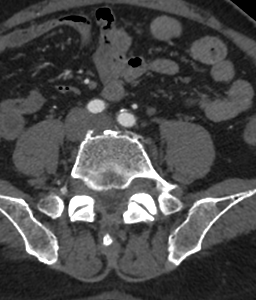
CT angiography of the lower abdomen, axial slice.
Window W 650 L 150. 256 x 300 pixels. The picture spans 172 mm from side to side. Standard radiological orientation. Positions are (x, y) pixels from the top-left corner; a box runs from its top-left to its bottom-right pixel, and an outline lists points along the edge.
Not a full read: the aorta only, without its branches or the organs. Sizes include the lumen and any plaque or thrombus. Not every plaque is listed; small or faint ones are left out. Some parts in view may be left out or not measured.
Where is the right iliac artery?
(91, 100)-(103, 111).
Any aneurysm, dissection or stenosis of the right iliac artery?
Not aneurysmal, dissected or narrowed.
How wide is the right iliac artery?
About 8 mm wide, cut at a slant.
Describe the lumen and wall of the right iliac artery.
Contrast-filled lumen: about 320 HU.
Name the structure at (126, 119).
Contrast-filled lumen of the left iliac artery.
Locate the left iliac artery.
(119, 113)-(133, 125).
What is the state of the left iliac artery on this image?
Single lumen, without aneurysm or stenosis.
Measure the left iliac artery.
About 9 mm wide, cut at a slant.
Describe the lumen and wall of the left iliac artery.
Contrast-filled lumen: about 310 HU.